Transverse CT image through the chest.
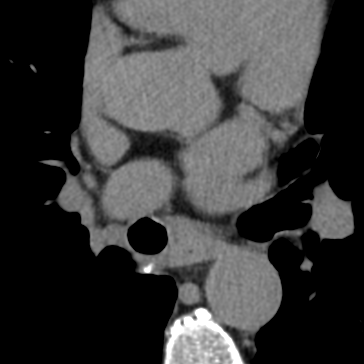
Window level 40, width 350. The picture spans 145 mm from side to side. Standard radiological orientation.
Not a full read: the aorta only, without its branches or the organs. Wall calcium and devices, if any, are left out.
The image passes through the proximal ascending aorta and descending aorta.
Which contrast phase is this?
No intravenous contrast. The aortic blood measures about 50 HU.
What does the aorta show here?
No significant aortic disease.